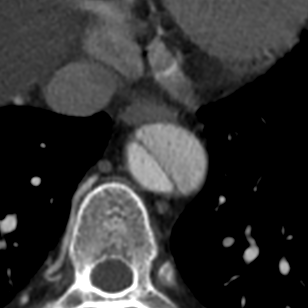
Axial CT angiography image of the chest.
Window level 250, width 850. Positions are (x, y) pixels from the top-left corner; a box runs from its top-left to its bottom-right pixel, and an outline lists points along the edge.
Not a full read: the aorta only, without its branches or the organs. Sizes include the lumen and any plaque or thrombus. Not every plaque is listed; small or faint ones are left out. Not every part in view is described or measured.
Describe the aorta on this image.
Descending aorta: outline (157, 122) (185, 129) (199, 141) (206, 166) (196, 188) (187, 192) (159, 192) (143, 188) (131, 174) (126, 148) (135, 139) (135, 132) (140, 127)
- finding: dissection, with two lumens
- true lumen: (147, 168), along the right posterior wall, near 400 HU
- false lumen: outline (157, 122) (185, 129) (199, 141) (206, 166) (196, 188) (187, 192) (179, 190) (168, 176) (163, 162) (140, 139) (135, 139) (135, 132) (140, 127), on the left anterior side, about 330 HU